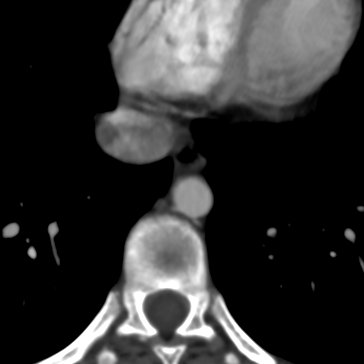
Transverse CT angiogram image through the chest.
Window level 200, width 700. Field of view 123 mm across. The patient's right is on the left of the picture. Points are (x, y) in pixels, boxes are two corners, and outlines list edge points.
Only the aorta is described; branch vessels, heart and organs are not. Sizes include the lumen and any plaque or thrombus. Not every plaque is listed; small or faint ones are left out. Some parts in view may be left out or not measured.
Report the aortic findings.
Descending thoracic aorta (176, 181)-(209, 214): single lumen, without aneurysm or stenosis, 12 x 11 mm. Patent lumen: near 270 HU.